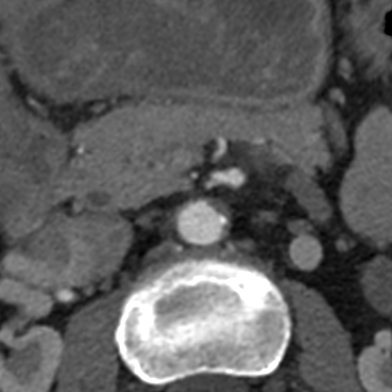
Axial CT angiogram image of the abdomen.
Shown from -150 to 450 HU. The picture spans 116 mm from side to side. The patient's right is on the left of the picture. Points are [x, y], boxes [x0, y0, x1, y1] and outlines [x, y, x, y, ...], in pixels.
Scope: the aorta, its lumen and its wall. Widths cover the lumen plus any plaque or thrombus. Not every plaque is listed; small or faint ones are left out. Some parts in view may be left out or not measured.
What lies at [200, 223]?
Patent lumen of the abdominal aorta.
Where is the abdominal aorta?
Outline [190, 204, 206, 204, 221, 219, 221, 230, 211, 242, 190, 242, 181, 233, 181, 214].
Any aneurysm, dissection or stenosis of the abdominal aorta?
No aneurysm, dissection or stenosis.
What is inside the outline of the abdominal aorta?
Patent lumen: about 270 HU.
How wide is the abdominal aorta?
13 x 12 mm.